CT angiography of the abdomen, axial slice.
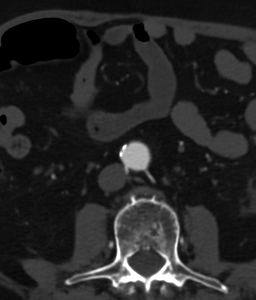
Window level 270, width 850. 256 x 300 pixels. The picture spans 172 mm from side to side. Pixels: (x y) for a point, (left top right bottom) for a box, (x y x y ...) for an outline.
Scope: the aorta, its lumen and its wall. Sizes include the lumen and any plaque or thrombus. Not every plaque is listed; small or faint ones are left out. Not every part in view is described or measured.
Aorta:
Abdominal aorta outline (130 139 142 143 148 149 149 160 144 169 127 168 119 158 119 152 122 146): not aneurysmal, dissected or narrowed, diameter about 21 mm. Calcified plaque: (124 147), on the right anterior side.
IMPRESSION
No aneurysm, dissection or stenosis here. Atherosclerosis, with aortic wall calcification.